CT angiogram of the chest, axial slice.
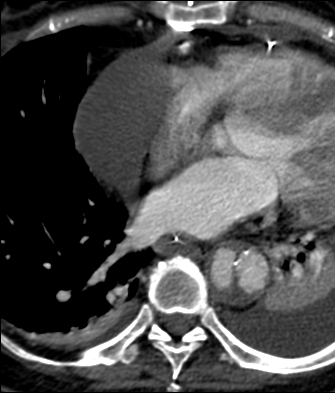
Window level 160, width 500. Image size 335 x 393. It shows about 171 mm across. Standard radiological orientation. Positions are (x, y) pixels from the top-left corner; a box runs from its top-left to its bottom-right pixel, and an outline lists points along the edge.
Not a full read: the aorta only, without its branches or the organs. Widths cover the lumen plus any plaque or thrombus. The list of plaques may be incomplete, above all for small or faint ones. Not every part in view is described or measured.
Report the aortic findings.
Descending thoracic aorta outline (230, 244) (244, 244) (256, 249) (264, 257) (268, 268) (268, 280) (262, 293) (248, 303) (224, 302) (212, 292) (207, 281) (207, 267) (212, 256) (219, 249): dissection, measuring 32 by 31 mm. True lumen: outline (250, 251) (263, 257) (268, 268) (264, 285) (251, 292) (240, 286) (238, 283) (240, 277) (237, 274) (238, 261) (241, 257) (245, 258), on the left side, near 230 HU. False lumen: outline (221, 248) (231, 250) (235, 256) (228, 264) (232, 270) (230, 283) (228, 286) (218, 287) (213, 281) (211, 270) (215, 259) (214, 255), on the right anterior side, about 220 HU. Non-calcified plaque or thrombus: (234, 295), on the posterior side; (238, 248), on the anterior side. Wall calcification: (235, 263), on the anterior side.